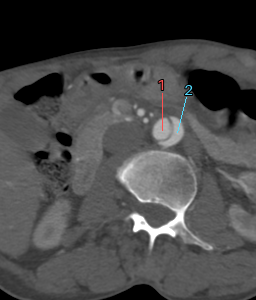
Axial CT angiogram image of the abdomen.
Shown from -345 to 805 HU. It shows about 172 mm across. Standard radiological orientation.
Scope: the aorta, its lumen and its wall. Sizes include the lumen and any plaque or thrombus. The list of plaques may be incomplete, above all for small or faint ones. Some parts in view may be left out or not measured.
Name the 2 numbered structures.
1. True lumen of the abdominal aorta.
2. False lumen of the abdominal aorta.
Dissection of the abdominal aorta.